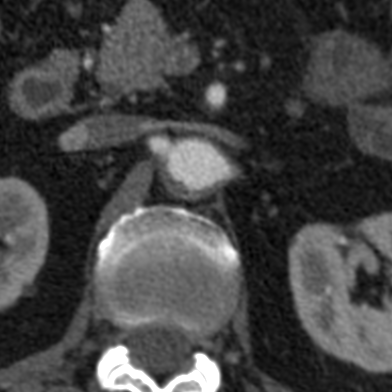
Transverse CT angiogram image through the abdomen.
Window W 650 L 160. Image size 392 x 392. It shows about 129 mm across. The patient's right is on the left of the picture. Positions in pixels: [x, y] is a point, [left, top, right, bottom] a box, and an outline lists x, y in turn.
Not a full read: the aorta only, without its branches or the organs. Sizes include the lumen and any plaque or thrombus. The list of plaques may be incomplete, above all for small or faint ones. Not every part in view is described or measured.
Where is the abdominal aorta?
Outline [183, 141, 205, 143, 222, 158, 222, 174, 195, 195, 172, 191, 162, 175, 164, 154].
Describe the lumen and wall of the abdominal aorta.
Contrast-filled lumen: outline [185, 141, 190, 145, 193, 141, 205, 143, 222, 158, 222, 174, 217, 179, 201, 187, 191, 187, 172, 174, 168, 150], near 290 HU. Non-calcified wall material: outline [163, 165, 167, 165, 177, 180, 197, 188, 198, 193, 182, 195, 172, 191, 164, 181], on the right posterior side.
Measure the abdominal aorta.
Measuring 20 by 18 mm.
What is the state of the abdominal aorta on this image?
Single lumen, without aneurysm or stenosis.